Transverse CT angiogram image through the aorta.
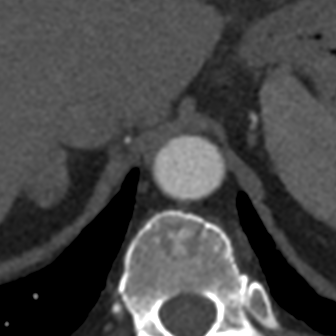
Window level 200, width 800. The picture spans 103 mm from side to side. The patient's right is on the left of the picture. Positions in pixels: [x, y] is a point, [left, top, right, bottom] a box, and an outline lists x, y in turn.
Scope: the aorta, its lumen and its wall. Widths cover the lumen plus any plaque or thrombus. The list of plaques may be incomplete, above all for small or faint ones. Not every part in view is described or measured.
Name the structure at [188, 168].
Lumen of the aorta.
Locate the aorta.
[156, 138, 222, 198].
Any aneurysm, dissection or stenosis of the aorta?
Single lumen, without aneurysm or stenosis.
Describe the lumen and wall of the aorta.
Lumen: about 310 HU.
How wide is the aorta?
21 x 19 mm.